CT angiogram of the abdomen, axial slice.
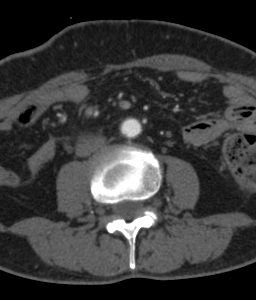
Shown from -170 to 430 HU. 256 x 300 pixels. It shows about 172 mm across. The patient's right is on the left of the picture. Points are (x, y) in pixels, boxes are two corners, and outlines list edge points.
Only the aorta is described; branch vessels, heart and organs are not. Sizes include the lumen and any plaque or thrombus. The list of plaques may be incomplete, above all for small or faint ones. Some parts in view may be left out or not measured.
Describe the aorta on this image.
Abdominal aorta (121, 119)-(140, 136): single lumen, without aneurysm or stenosis, 13 x 12 mm.